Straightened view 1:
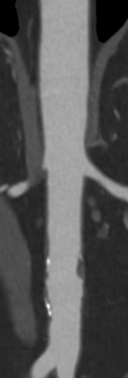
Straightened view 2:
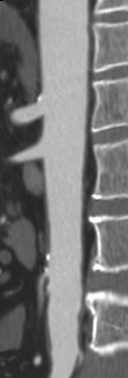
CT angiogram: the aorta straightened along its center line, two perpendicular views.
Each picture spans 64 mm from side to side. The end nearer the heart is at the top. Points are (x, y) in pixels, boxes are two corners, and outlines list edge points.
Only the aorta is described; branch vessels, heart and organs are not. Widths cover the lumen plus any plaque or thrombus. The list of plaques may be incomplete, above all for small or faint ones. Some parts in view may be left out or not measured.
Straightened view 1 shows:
Aorta from the descending thoracic part to the abdominal part: (39, 0)-(88, 377)
- finding: not aneurysmal, dissected or narrowed
- size: greatest width here about 24 mm
- non-calcified wall material: (81, 270)
- calcified plaque: (48, 261); (48, 306)
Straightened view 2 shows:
Aorta from the descending thoracic part to the abdominal part: (36, 0)-(89, 377)
- finding: single lumen, without aneurysm or stenosis
- size: up to about 24 mm wide on this picture
- calcified plaque: (40, 98); (48, 257)
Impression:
No aneurysm, dissection or stenosis here. Atherosclerosis, with calcified plaque and non-calcified plaque or thrombus.